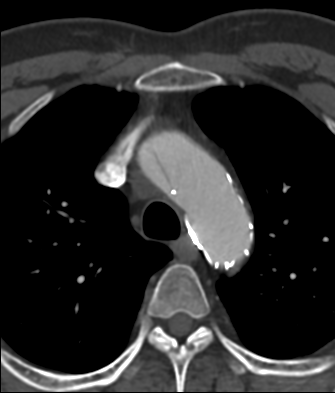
CT angiogram of the upper chest, axial slice.
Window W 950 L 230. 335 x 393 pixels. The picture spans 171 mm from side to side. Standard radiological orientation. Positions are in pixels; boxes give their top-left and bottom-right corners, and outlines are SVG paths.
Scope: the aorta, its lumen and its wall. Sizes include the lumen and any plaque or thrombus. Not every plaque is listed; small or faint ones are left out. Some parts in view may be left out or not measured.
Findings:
Aortic arch outline M163 132H177L216 161L223 168L226 179L243 201L251 229V239L247 251L231 266L215 264L211 260V257L200 247L199 233L186 222V211L143 171L139 161L140 147L150 138Z: single lumen, without aneurysm or stenosis, seen along its length, about 29 mm in width. Bright stent struts ring the lumen.
Impression:
No aneurysm, dissection or stenosis here.